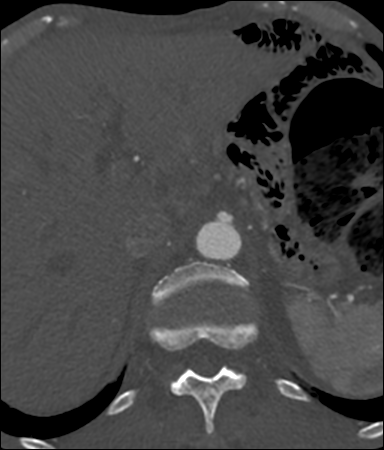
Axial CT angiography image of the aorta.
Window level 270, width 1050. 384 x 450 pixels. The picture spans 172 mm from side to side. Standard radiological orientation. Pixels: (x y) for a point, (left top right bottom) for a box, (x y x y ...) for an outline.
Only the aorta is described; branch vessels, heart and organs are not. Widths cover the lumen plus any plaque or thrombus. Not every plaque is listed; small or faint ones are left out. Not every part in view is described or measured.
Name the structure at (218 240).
Lumen of the aorta.
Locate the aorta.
Outline (221 219 230 222 231 228 239 237 239 246 230 257 210 257 198 248 198 236 206 225).
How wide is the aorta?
Measuring 19 by 17 mm.
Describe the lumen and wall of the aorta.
Lumen: near 400 HU.
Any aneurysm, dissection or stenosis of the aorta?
Single lumen, without aneurysm or stenosis.